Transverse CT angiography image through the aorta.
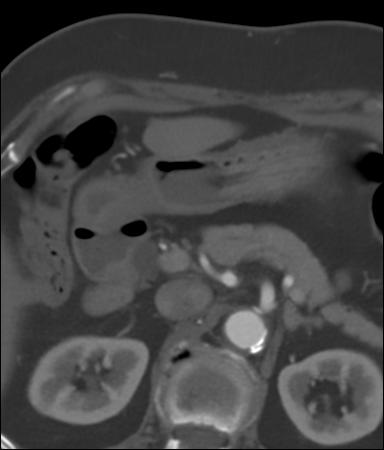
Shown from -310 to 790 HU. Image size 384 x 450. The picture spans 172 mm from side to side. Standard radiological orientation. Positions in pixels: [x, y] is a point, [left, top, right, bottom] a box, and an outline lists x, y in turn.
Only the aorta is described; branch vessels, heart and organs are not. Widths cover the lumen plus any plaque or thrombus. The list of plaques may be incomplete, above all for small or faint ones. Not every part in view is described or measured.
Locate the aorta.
[224, 309, 270, 353].
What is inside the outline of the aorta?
Contrast-filled lumen: outline [246, 309, 258, 311, 263, 321, 263, 334, 258, 334, 254, 342, 247, 340, 248, 348, 240, 348, 227, 337, 225, 323, 231, 314]. Wall calcification: [254, 350], along the left posterior wall.
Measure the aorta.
Measuring 22 by 20 mm.
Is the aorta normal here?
Single lumen, without aneurysm or stenosis.